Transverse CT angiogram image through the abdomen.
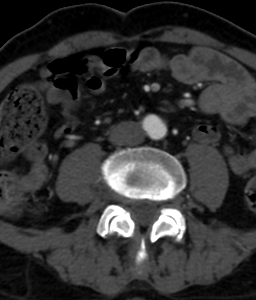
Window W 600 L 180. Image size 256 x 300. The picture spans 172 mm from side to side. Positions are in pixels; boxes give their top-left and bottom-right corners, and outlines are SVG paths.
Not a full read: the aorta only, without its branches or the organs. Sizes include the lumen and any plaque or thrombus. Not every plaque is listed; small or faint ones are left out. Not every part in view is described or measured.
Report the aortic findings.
Abdominal aorta x1=143 y1=115 x2=165 y2=138: single lumen, without aneurysm or stenosis, short axis about 13 mm (oblique cut). Contrast-filled lumen: about 290 HU.